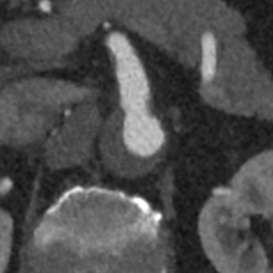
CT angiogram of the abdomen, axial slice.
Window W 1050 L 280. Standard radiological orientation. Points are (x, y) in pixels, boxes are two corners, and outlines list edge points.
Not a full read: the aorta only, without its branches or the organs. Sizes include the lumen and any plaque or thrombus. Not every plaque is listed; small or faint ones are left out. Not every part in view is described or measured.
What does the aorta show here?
[{"segment": "abdominal aorta", "location": "outline (129, 101) (143, 103) (148, 113) (158, 120) (164, 133) (155, 162) (134, 176) (125, 176) (111, 169) (101, 150) (108, 129) (122, 120) (124, 106)", "finding": "dissection", "true lumen": "outline (128, 102) (143, 103) (148, 115) (158, 120) (164, 133) (164, 141) (150, 155) (134, 153) (124, 143) (124, 106), on the left anterior side", "false lumen": "outline (118, 122) (123, 125) (121, 139) (132, 154) (155, 158) (148, 169) (134, 176) (125, 176) (111, 169) (101, 150) (108, 129), along the right posterior wall, about 50 HU"}]